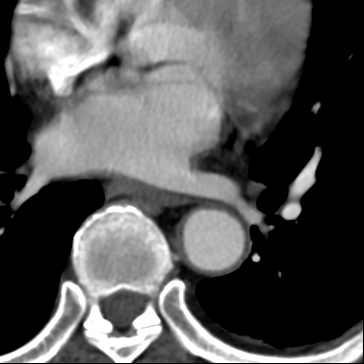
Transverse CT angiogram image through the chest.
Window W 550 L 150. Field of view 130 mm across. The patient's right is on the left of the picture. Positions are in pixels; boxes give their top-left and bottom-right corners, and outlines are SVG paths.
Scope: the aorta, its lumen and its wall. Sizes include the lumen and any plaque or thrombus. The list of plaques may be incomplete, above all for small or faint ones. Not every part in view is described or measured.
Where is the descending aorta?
x1=175 y1=203 x2=251 y2=279.
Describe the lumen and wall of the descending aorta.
Contrast-filled lumen: outline M199 211L224 212L240 227V254L221 269L198 266L186 250L184 230L190 218Z. Non-calcified plaque or thrombus: (x=194, y=270), nearly circumferential, near 40 HU.
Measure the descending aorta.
28 x 28 mm.
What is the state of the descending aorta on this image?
Not aneurysmal, dissected or narrowed.